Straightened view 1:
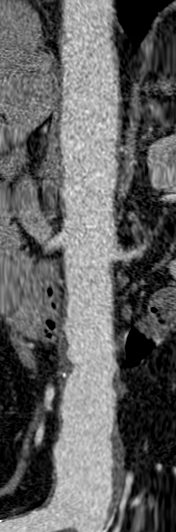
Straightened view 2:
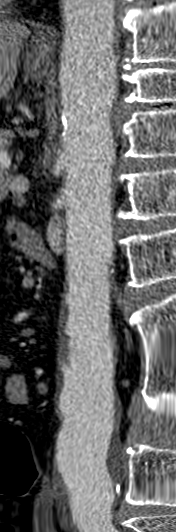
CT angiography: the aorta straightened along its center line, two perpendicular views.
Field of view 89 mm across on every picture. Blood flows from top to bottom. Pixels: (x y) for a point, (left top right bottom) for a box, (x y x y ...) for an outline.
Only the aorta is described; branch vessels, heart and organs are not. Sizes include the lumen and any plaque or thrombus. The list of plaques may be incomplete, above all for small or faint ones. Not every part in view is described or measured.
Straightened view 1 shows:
[{"segment": "aorta from the descending thoracic part to the abdominal part", "location": "(53 0 122 423)", "finding": "mild dilatation in the abdominal part", "size": "greatest width here about 28 mm", "non-calcified wall material": "(66 363)"},
{"segment": "abdominal aorta", "location": "(22 420 123 531)", "finding": "aneurysmal dilatation", "size": "greatest width here about 33 mm", "non-calcified wall material": "outline (113 430 116 430 119 435 123 466 119 469 121 486 118 502 115 509 108 514 113 491 112 467 114 463 111 441), about 30 HU"}]
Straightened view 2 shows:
[{"segment": "aorta from the descending thoracic part to the abdominal part", "location": "(54 0 118 422)", "finding": "mildly dilated in the abdominal part", "size": "greatest width here about 28 mm", "non-calcified wall material": "(60 377); (64 342)", "wall calcification": "(64 121)"},
{"segment": "abdominal aorta", "location": "(52 421 124 531)", "finding": "aneurysmal dilatation", "size": "up to about 33 mm wide on this picture", "patent lumen": "(83 463)", "non-calcified wall material": "(65 516); (115 464)", "wall calcification": "(118 488)"}]
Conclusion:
Mild dilatation of the abdominal aorta. Aneurysm of the abdominal aorta. Calcified and non-calcified wall material.